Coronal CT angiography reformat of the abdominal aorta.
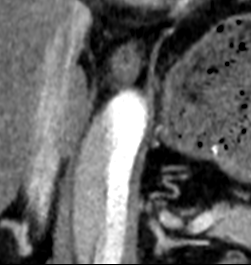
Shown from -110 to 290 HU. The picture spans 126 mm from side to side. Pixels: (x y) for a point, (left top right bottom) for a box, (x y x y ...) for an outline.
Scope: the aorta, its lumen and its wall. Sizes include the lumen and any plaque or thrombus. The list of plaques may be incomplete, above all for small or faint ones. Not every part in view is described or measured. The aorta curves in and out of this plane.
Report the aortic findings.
Aorta (73 90 147 263): dissected, though this cut is not the best view of it, greatest width here about 26 mm. True lumen: (104 124); (106 140). False lumen: outline (122 90 135 90 143 98 147 119 127 180 126 213 120 223 123 225 122 251 118 263 104 263 107 229 112 228 113 223 108 224 105 219 108 214 110 155 105 146 109 142 107 132 112 123 103 117 109 101), about 320 HU.